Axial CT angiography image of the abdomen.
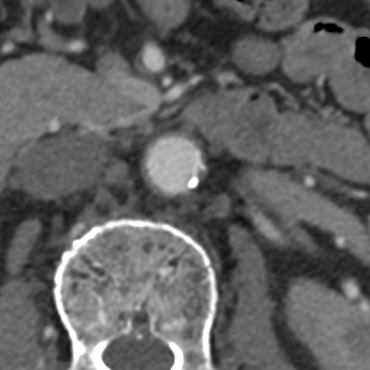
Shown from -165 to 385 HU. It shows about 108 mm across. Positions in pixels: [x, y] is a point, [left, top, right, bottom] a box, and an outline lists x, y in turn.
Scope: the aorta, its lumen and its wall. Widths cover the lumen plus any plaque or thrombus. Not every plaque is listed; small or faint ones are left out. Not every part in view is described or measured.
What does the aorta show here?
Abdominal aorta: [141, 137, 205, 200]
- finding: no aneurysm, dissection or stenosis
- size: measuring 19 by 18 mm
- lumen: outline [162, 137, 184, 137, 200, 151, 203, 167, 184, 191, 167, 193, 151, 182, 146, 158, 151, 146], about 220 HU
- wall calcification: [193, 183], along the left posterior wall